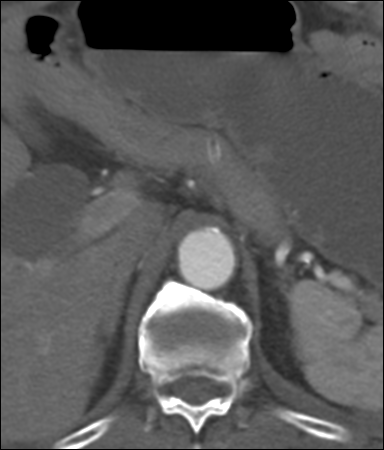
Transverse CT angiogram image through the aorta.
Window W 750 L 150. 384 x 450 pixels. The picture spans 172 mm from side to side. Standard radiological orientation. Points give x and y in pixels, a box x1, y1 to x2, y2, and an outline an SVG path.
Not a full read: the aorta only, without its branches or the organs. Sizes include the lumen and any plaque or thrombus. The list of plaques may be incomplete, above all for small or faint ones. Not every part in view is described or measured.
FINDINGS
Aorta x1=179 y1=227 x2=234 y2=290: mildly dilated, diameter about 27 mm. Wall calcification: (x=215, y=230), along the anterior wall.
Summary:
Mild dilatation of the aorta. Atherosclerosis, with calcified plaque.